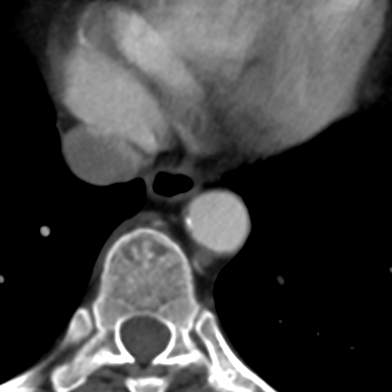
CT angiogram of the chest, axial slice.
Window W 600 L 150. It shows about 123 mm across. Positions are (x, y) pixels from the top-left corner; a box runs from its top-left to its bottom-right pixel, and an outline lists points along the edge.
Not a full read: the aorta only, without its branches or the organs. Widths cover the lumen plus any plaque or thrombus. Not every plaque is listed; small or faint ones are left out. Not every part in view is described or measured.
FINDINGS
Descending aorta (186, 193)-(245, 250): no aneurysm, dissection or stenosis, diameter about 18 mm. Calcified plaque: (189, 221), on the right side.
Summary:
No aneurysm, dissection or stenosis here. Atherosclerosis, with calcified plaque.